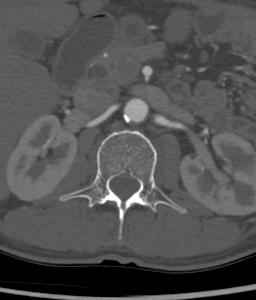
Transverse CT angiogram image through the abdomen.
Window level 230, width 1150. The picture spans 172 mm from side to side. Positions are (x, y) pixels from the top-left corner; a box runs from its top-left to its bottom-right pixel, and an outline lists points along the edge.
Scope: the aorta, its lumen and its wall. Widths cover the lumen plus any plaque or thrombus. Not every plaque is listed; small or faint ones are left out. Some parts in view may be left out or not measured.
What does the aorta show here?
Abdominal aorta outline (133, 99) (139, 99) (147, 106) (146, 114) (139, 121) (126, 120) (124, 118) (125, 107): no aneurysm, dissection or stenosis, diameter about 16 mm. Calcified plaque: (126, 118), on the right posterior side.